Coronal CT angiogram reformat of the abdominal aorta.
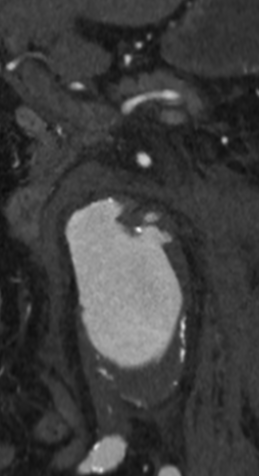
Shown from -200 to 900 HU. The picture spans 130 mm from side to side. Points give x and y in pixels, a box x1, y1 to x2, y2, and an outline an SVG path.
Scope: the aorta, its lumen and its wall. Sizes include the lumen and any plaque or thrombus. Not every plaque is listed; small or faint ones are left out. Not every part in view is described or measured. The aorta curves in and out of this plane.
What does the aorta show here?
Abdominal aorta x1=65 y1=199 x2=192 y2=406: aneurysmal, up to about 54 mm wide on this picture. Lumen: outline M101 200L121 204L115 220L131 236L141 234L145 217H154L146 223L168 233L170 240L162 249L182 294L175 328L163 353L158 360L133 368L104 358L88 339L75 258L65 234L76 212Z. Non-calcified wall material: (x=127, y=223); (x=149, y=383); (x=175, y=259). Calcified plaque: (x=110, y=200); (x=138, y=229).